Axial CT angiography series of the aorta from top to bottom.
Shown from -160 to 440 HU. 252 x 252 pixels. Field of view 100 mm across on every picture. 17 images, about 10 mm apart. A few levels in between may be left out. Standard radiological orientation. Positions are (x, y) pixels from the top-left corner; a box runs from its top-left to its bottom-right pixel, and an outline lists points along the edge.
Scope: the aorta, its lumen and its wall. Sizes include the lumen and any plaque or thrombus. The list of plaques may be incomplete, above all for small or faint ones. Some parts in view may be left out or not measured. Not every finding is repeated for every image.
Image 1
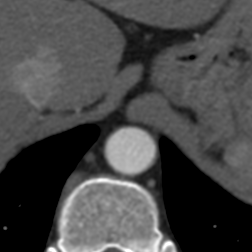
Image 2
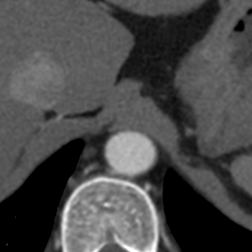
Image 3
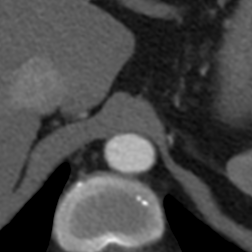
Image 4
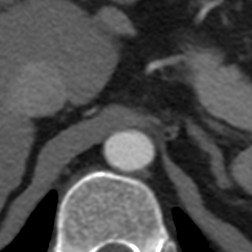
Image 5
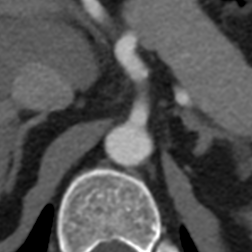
Image 4. Aorta (107, 133)-(150, 167): unremarkable, about 14 mm wide, cut at a slant.
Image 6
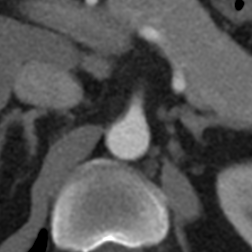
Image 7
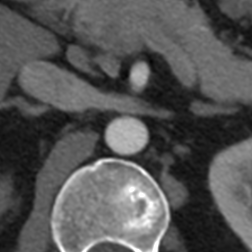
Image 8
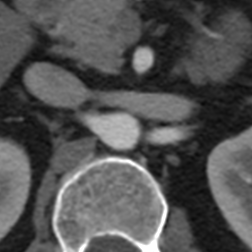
Image 7. Aorta (107, 119)-(144, 152): unremarkable, measuring 15 by 14 mm.
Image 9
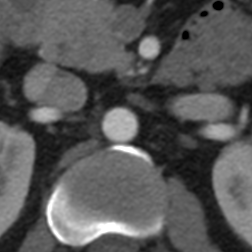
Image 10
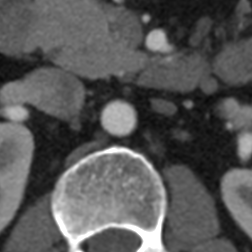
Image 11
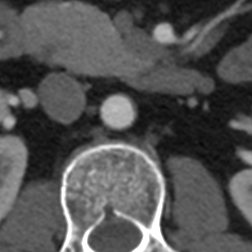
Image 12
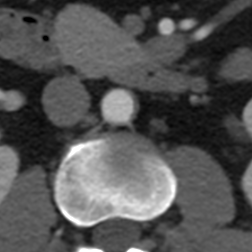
Image 11. Abdominal aorta (102, 97)-(132, 125): normal, about 12 mm across.
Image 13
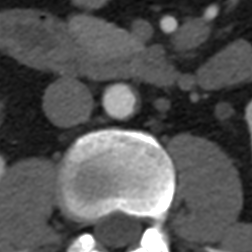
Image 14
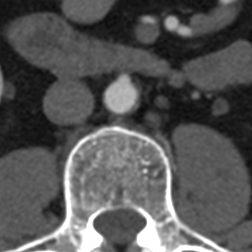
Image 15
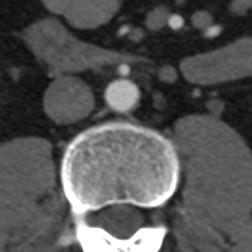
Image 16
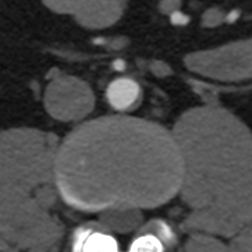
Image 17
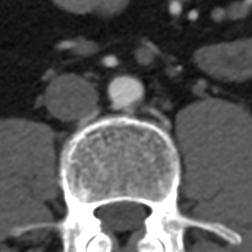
Image 14. Abdominal aorta (106, 82)-(133, 110): normal, 12 x 11 mm.
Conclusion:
Normal aorta on these images.